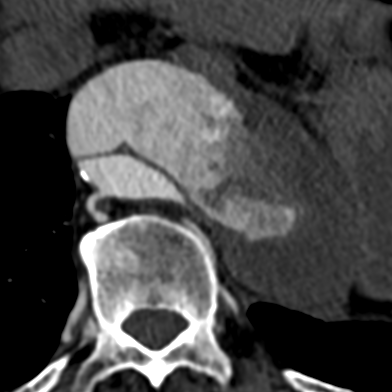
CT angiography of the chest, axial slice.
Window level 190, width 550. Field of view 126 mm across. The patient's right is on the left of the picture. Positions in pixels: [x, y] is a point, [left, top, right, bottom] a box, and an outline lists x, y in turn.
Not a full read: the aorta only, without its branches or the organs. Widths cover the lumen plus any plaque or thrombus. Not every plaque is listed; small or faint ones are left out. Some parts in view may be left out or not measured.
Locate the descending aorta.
Outline [143, 60, 167, 62, 200, 74, 210, 83, 280, 103, 343, 168, 360, 207, 360, 272, 339, 310, 320, 314, 257, 295, 228, 270, 214, 235, 175, 200, 96, 196, 91, 191, 79, 175, 79, 162, 68, 145, 70, 104, 92, 78, 108, 68].
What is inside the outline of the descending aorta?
True lumen: outline [103, 154, 129, 155, 143, 161, 167, 178, 179, 193, 179, 199, 97, 196, 97, 186, 80, 161]. False lumen: [134, 104]; [238, 218]. Non-calcified wall material: [261, 220]; outline [219, 85, 280, 103, 348, 175, 360, 207, 360, 272, 335, 312, 258, 295, 184, 207, 194, 201, 249, 240, 285, 234, 295, 220, 289, 206, 237, 194, 220, 211, 203, 201, 226, 175, 230, 123, 241, 120]. Wall calcification: [84, 175].
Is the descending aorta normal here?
Aneurysm with dissection.
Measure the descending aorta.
Seen along its length, about 47 mm in width.